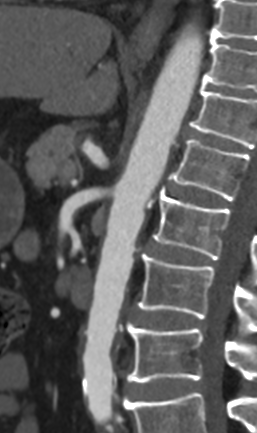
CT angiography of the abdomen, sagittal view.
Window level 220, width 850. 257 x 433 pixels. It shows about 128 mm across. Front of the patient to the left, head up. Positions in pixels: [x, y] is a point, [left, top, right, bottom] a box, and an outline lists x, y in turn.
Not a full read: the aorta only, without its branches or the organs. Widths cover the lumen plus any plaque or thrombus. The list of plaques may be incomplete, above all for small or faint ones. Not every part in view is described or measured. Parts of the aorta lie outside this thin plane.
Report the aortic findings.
[{"segment": "aorta from the descending thoracic part to the abdominal part", "location": "outline [185, 29, 202, 41, 196, 83, 131, 253, 129, 297, 121, 305, 123, 343, 113, 363, 117, 390, 110, 409, 90, 409, 76, 351, 94, 298, 94, 268, 104, 242, 99, 239, 107, 234, 115, 185, 153, 88]", "finding": "not aneurysmal, dissected or narrowed", "size": "only partly in this plane", "non-calcified wall material": "[81, 348]; [114, 353]; [118, 336]", "calcified plaque": "[84, 383]"}]